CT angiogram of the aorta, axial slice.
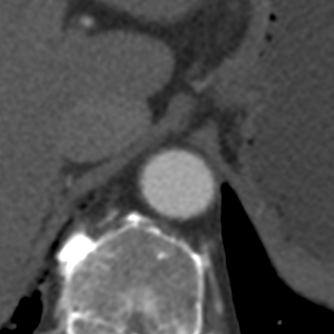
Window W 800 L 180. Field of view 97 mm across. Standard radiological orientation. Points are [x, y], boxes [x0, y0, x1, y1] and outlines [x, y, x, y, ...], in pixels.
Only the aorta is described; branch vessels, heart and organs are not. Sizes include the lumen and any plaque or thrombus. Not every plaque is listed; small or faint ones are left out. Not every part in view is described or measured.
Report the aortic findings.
Aorta: [144, 153, 212, 214]
- finding: not aneurysmal, dissected or narrowed
- size: 20 x 18 mm